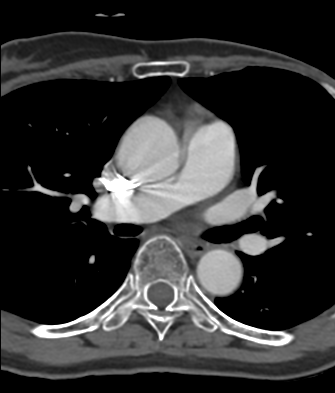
Transverse CT angiography image through the chest.
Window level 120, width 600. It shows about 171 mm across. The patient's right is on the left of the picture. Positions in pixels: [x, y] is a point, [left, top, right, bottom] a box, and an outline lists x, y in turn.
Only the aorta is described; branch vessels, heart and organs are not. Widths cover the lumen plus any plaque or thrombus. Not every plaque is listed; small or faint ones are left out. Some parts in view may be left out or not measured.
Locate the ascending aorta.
[122, 117, 181, 181].
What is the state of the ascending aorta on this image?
Not aneurysmal, dissected or narrowed.
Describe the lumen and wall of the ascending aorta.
Patent lumen: near 240 HU.
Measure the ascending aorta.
Short axis about 29 mm (oblique cut).
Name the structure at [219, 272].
Patent lumen of the descending thoracic aorta.
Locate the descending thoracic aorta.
[198, 250, 240, 294].
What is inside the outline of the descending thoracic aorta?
Patent lumen: near 240 HU.
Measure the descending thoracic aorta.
Measuring 23 by 22 mm.
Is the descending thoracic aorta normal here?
No aneurysm, dissection or stenosis.